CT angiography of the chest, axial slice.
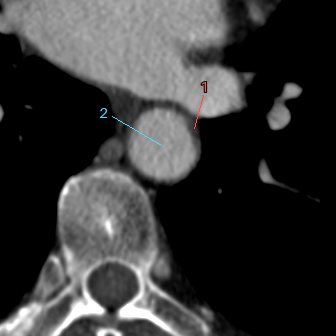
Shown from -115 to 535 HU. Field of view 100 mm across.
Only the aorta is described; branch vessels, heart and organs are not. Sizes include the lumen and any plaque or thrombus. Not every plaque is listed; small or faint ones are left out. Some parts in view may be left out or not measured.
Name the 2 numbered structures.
1. Non-calcified plaque or thrombus in the descending aorta.
2. Patent lumen of the descending aorta.
No aneurysm, dissection or stenosis here. Atherosclerosis, with non-calcified plaque or thrombus.